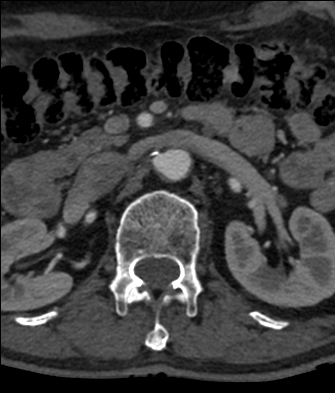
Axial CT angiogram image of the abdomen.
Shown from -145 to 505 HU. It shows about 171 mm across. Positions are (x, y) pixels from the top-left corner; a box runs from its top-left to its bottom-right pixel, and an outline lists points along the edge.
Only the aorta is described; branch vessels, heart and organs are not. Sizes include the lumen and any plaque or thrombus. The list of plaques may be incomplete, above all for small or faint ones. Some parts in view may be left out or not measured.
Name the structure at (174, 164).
Lumen of the abdominal aorta.
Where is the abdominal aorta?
(156, 151)-(189, 178).
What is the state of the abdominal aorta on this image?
Not aneurysmal, dissected or narrowed.
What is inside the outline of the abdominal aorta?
Lumen: near 260 HU.
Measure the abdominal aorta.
18 x 14 mm.